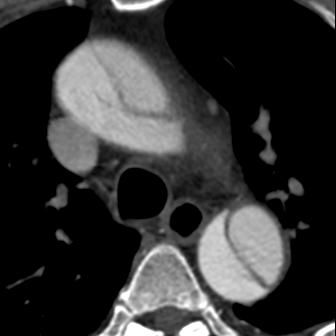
Transverse CT angiography image through the chest.
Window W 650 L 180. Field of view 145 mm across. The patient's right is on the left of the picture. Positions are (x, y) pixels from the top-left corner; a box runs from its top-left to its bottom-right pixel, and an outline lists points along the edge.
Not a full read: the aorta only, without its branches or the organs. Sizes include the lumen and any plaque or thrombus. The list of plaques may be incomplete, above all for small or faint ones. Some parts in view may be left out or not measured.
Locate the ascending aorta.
(56, 41)-(217, 172).
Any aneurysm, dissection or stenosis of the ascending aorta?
Dissected, with a true and a false lumen.
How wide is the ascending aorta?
Seen along its length, about 40 mm in width.
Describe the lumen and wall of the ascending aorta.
True lumen: outline (95, 41) (114, 41) (126, 49) (131, 49) (161, 82) (168, 98) (169, 113) (161, 114) (157, 110) (149, 111) (136, 107) (124, 94) (121, 83) (123, 74) (95, 45). False lumen: outline (86, 42) (92, 42) (122, 74) (120, 83) (123, 94) (136, 108) (148, 111) (154, 117) (157, 111) (182, 137) (181, 150) (155, 153) (129, 149) (106, 141) (96, 133) (82, 130) (74, 123) (57, 99) (57, 71) (65, 60), near 310 HU. Non-calcified wall material: (199, 143), about 30 HU.
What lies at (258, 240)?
True lumen of the descending thoracic aorta.
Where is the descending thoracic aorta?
(197, 206)-(288, 301).
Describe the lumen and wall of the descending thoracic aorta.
True lumen: outline (243, 206) (260, 207) (276, 225) (282, 242) (283, 256) (279, 275) (275, 280) (252, 270) (239, 254) (238, 242) (230, 231) (229, 217), along the left anterior wall, near 300 HU. False lumen: outline (224, 211) (228, 211) (228, 217) (224, 221) (224, 234) (237, 242) (240, 258) (254, 271) (254, 278) (268, 290) (251, 301) (224, 298) (211, 287) (199, 269) (197, 247) (202, 231) (216, 215), on the right posterior side, about 360 HU.
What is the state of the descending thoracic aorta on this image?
Dissection, with two lumens.
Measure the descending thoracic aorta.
Measuring 41 by 38 mm.
Stanford type A dissection, since it involves the ascending aorta.